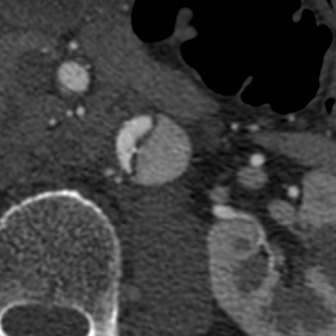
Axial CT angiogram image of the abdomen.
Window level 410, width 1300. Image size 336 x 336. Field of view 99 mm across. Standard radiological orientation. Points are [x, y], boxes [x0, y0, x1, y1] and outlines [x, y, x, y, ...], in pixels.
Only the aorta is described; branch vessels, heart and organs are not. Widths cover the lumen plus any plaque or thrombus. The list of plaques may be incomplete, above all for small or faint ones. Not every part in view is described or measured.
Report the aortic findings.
Abdominal aorta [114, 115, 190, 184]: dissection, with two lumens, measuring 23 by 21 mm. True lumen: outline [135, 115, 149, 115, 152, 126, 142, 139, 136, 140, 131, 161, 121, 168, 115, 146, 128, 140, 115, 137, 127, 120, 134, 123], along the right anterior wall. False lumen: [163, 156], along the left wall, near 360 HU. Wall calcification: [121, 143], on the right side.